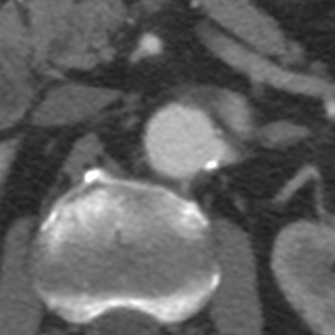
Axial CT angiography image of the aorta.
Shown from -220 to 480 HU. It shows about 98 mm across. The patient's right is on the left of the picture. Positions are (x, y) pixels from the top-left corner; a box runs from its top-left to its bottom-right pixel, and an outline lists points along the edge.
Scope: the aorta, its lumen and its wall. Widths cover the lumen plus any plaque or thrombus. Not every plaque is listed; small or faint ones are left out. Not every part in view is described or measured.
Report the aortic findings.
Aorta (145, 106)-(225, 176): single lumen, without aneurysm or stenosis, measuring 24 by 20 mm. Contrast-filled lumen: near 270 HU. Calcified plaque: (211, 164), on the left posterior side.